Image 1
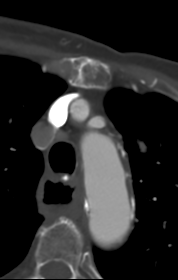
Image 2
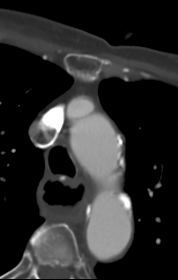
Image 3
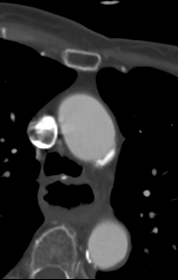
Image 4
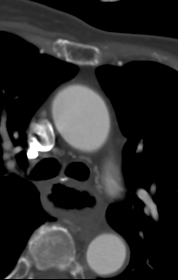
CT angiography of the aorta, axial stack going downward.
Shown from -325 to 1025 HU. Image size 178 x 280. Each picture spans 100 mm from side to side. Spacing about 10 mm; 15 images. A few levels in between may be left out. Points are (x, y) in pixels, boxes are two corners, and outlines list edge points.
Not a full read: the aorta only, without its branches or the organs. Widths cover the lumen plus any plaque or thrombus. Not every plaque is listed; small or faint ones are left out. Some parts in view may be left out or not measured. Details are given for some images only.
Image 3. Ascending aorta (59, 95)-(116, 164): not aneurysmal, dissected or narrowed, about 28 mm wide, cut at a slant. Calcified plaque: (109, 155), on the left posterior side. Descending aorta (86, 223)-(129, 268): no aneurysm, dissection or stenosis, 27 x 25 mm. Non-calcified wall material: (122, 262), along the left posterior wall. Calcified plaque: (87, 254), on the right posterior side.
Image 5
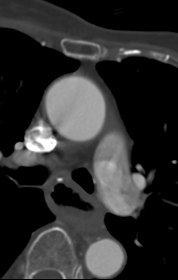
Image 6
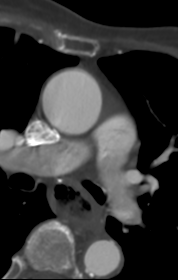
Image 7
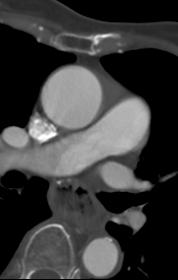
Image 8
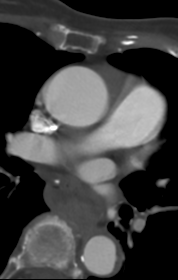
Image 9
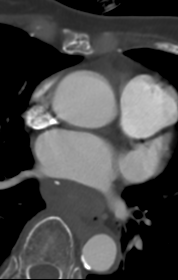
Image 6. Ascending aorta (43, 70)-(101, 133): not aneurysmal, dissected or narrowed, diameter about 34 mm. Descending aorta (85, 237)-(121, 278): not aneurysmal, dissected or narrowed, partly outside the picture. Contrast-filled lumen: (102, 257). Non-calcified wall material: (91, 241), on the right anterior side; (114, 272), on the left posterior side. Calcified plaque: (91, 274), on the right posterior side.
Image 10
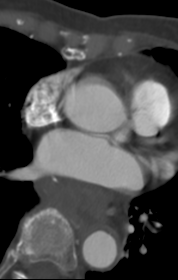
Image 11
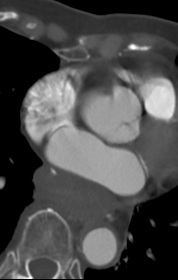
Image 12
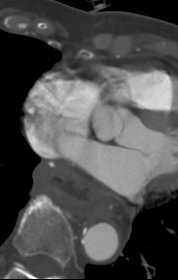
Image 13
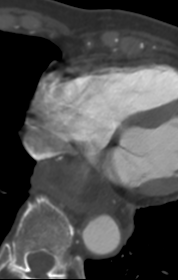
Image 12. Descending aorta (81, 217)-(122, 263): single lumen, without aneurysm or stenosis, 27 x 23 mm. Contrast-filled lumen: (100, 242). Non-calcified wall material: (115, 225), along the left anterior wall. Calcified plaque: (83, 241), along the right wall.
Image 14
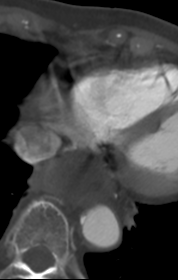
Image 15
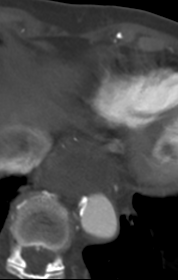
Image 15. Aorta (79, 195)-(115, 242): not aneurysmal, dissected or narrowed, short axis about 20 mm (oblique cut). Contrast-filled lumen: (100, 218). Non-calcified wall material: (94, 238), along the posterior wall. Calcified plaque: (84, 200), along the right anterior wall.
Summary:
Borderline calibre of the ascending aorta, seen on image 8. No dissection or stenosis on these images. Atherosclerosis, with calcified and non-calcified wall material.